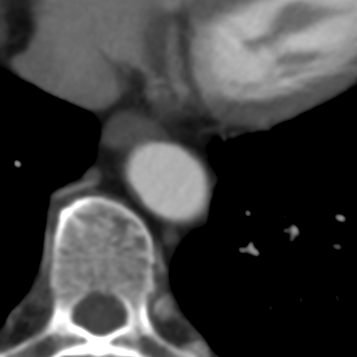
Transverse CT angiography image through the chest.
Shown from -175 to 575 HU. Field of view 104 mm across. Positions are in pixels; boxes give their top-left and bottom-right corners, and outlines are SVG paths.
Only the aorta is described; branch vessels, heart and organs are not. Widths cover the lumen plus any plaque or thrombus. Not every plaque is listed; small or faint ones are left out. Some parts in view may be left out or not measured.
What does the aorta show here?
Descending thoracic aorta: x1=129 y1=143 x2=204 y2=218
- finding: not aneurysmal, dissected or narrowed
- size: short axis about 19 mm (oblique cut)